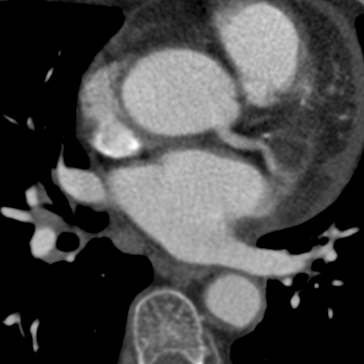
Transverse CT angiogram image through the chest.
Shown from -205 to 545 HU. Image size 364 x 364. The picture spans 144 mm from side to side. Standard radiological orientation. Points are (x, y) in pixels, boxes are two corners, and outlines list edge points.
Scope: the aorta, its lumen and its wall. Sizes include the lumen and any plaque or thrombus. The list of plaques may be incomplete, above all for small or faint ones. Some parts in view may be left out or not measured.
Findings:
Proximal ascending aorta (122, 51)-(236, 135): no aneurysm, dissection or stenosis, short axis about 33 mm (oblique cut). Lumen: near 310 HU.
Descending thoracic aorta (204, 271)-(265, 333): single lumen, without aneurysm or stenosis, diameter about 25 mm. Lumen: outline (228, 276) (243, 278) (257, 290) (259, 307) (246, 323) (231, 323) (210, 309) (210, 289) (217, 280). Non-calcified plaque or thrombus: (225, 326), around most of the circumference.
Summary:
No aneurysm, dissection or stenosis here. Atherosclerosis, with non-calcified plaque or thrombus.